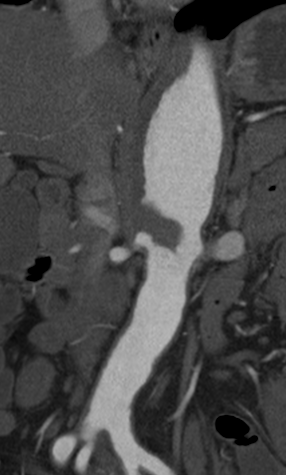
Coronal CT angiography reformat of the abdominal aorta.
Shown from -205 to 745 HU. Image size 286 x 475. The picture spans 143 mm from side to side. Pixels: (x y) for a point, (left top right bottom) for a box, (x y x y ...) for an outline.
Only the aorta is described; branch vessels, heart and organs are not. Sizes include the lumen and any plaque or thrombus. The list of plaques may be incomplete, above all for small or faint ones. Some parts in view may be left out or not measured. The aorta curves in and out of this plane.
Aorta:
Aorta from the diaphragm to the abdominal part (129 47 227 263): aneurysm, greatest width here about 48 mm. Lumen: outline (197 47 205 53 212 72 222 137 210 209 199 227 202 247 192 261 149 263 148 247 136 243 137 235 145 233 154 246 176 254 183 227 144 199 149 185 144 166 146 137 164 92 189 72). Non-calcified plaque or thrombus: outline (185 47 195 48 188 72 163 92 143 148 143 199 182 227 180 243 172 251 155 245 150 235 134 227 129 139 134 123 160 93 158 87 176 59 175 52); outline (222 130 226 133 224 135 227 147 226 161 222 181 213 196 213 185 221 152).
Abdominal aorta outline (168 262 192 262 184 281 184 304 173 334 153 359 147 377 132 395 128 405 129 431 132 435 112 435 105 428 99 429 93 435 83 435 86 419 103 371 133 321 138 297 148 277 148 264 167 264): not aneurysmal, dissected or narrowed, up to about 22 mm wide on this picture.
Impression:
Aneurysm of the aorta. Non-calcified plaque or thrombus.